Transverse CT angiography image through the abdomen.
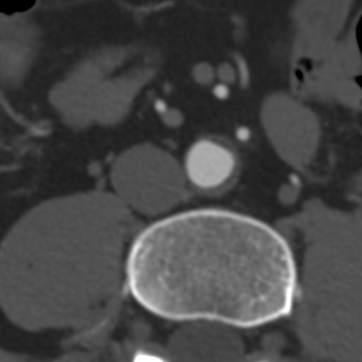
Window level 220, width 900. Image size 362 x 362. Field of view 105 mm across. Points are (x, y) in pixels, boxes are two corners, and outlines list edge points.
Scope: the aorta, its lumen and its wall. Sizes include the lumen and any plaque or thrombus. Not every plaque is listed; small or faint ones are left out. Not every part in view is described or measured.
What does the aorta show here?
Abdominal aorta (186, 134)-(243, 191): no aneurysm, dissection or stenosis, diameter about 17 mm. Contrast-filled lumen: (208, 164). Non-calcified wall material: outline (203, 134) (225, 134) (243, 151) (243, 174) (226, 191) (214, 191) (213, 187) (230, 174) (234, 166) (232, 153) (210, 140) (202, 140), along the left wall, about 20 HU.